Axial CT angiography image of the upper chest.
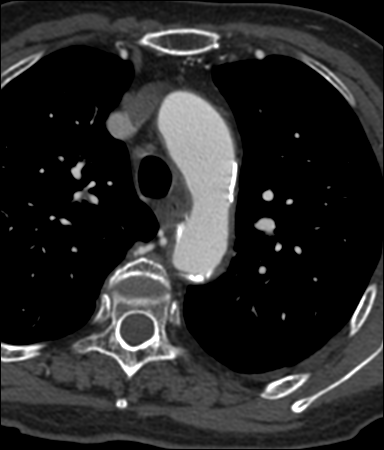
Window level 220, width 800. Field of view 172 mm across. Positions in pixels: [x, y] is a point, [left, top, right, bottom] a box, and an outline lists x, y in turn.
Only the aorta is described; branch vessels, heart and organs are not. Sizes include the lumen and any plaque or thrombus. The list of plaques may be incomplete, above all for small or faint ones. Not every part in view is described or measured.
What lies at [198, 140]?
Patent lumen of the aortic arch.
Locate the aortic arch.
[158, 92, 239, 282].
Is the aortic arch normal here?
Single lumen, without aneurysm or stenosis.
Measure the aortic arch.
Seen along its length, about 28 mm in width.
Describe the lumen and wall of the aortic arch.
Patent lumen: about 390 HU. Wall calcification: [179, 232]; [198, 278]; [234, 170].